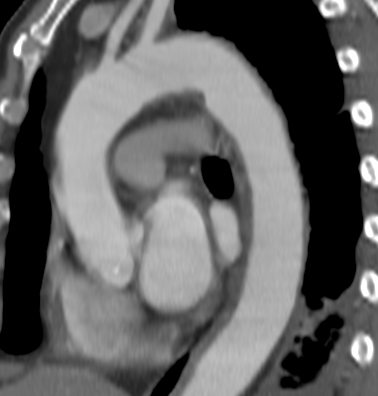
CT angiogram, oblique sagittal view along the aortic arch.
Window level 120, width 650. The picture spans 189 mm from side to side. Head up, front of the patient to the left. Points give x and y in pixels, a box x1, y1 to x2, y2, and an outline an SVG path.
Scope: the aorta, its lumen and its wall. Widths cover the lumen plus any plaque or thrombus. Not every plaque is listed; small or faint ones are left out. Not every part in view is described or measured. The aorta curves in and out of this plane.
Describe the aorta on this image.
Aorta from the ascending part to the descending thoracic part x1=57 y1=35 x2=302 y2=395: no aneurysm, dissection or stenosis, greatest width here about 30 mm.